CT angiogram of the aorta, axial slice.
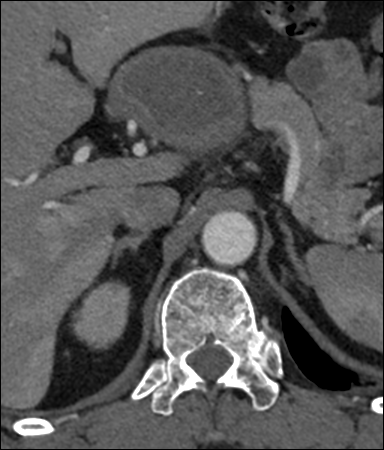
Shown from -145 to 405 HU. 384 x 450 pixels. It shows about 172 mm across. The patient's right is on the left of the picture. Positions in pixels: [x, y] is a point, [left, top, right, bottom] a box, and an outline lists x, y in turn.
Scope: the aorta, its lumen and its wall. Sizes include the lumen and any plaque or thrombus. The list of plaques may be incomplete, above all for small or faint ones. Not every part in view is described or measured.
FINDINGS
Aorta [204, 212, 254, 266]: single lumen, without aneurysm or stenosis, diameter about 24 mm.
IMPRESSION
No aneurysm, dissection or stenosis here.